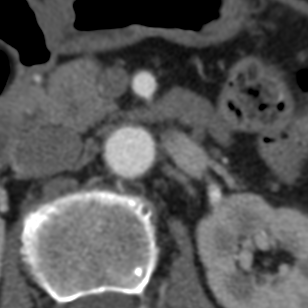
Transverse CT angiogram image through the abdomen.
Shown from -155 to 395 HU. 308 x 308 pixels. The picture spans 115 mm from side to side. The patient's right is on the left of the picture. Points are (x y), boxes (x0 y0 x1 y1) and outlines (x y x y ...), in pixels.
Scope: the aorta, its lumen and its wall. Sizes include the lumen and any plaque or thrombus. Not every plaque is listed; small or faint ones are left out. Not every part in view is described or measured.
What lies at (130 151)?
Contrast-filled lumen of the abdominal aorta.
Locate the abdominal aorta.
Outline (123 127 142 129 154 143 154 156 150 164 132 177 117 173 106 158 108 138).
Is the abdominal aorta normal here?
Not aneurysmal, dissected or narrowed.
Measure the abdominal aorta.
About 19 mm across.
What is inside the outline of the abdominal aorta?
Contrast-filled lumen: about 260 HU.